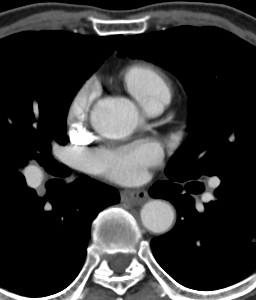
Transverse CT angiogram image through the chest.
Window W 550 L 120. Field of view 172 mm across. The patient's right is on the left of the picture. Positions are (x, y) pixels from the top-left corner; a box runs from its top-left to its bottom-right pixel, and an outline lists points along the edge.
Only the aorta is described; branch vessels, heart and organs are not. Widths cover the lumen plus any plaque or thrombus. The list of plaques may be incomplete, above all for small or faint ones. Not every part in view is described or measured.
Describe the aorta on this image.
Proximal ascending aorta (92, 98)-(139, 137): not aneurysmal, dissected or narrowed, about 27 mm wide, cut at a slant.
Descending thoracic aorta (141, 201)-(172, 231): single lumen, without aneurysm or stenosis, 22 x 21 mm. Contrast-filled lumen: about 250 HU.